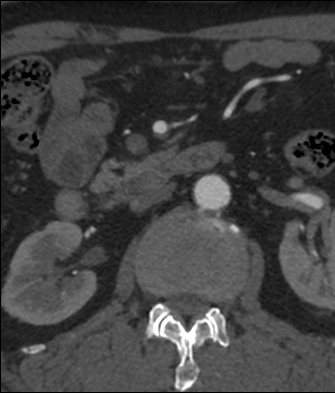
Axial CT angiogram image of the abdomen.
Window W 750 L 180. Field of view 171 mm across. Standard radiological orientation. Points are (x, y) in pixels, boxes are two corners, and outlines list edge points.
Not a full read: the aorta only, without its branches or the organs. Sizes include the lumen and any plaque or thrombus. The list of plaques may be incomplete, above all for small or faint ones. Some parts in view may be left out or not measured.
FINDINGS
Abdominal aorta (195, 177)-(228, 207): single lumen, without aneurysm or stenosis, diameter about 17 mm.
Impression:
No aneurysm, dissection or stenosis here.